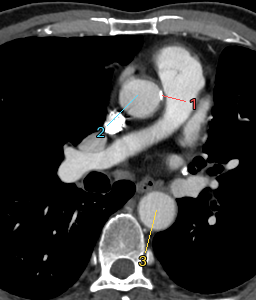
Transverse CT angiogram image through the chest.
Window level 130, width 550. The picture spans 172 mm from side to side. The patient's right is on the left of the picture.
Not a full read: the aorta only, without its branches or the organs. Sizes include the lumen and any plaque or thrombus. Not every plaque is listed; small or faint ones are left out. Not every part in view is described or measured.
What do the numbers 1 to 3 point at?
1. Wall calcification in the ascending aorta.
2. Contrast-filled lumen of the ascending aorta.
3. Contrast-filled lumen of the descending aorta.
No aneurysm, dissection or stenosis here. Atherosclerosis, with calcified plaque.